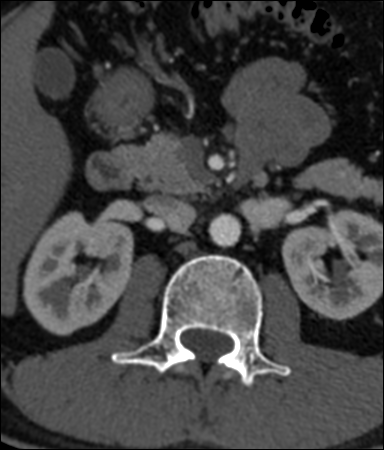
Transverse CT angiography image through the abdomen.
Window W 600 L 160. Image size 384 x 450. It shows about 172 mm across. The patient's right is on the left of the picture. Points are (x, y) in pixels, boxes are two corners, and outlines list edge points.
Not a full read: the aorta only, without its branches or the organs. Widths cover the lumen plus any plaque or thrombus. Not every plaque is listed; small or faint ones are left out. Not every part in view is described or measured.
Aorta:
Abdominal aorta outline (221, 216) (230, 216) (239, 227) (237, 238) (228, 245) (217, 243) (212, 235) (212, 223): unremarkable, measuring 14 by 12 mm.
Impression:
Normal aorta here.